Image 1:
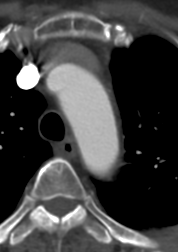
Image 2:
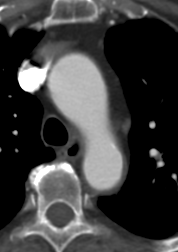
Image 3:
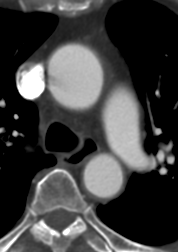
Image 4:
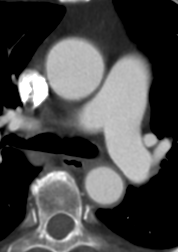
Axial CT angiogram series of the aorta from top to bottom.
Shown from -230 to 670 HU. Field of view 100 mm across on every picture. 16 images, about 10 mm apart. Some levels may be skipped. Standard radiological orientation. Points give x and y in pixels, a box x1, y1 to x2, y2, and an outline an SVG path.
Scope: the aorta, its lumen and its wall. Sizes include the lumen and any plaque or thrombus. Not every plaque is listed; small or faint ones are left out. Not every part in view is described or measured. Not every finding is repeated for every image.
Image 3. Ascending aorta x1=48 y1=44 x2=102 y2=108: single lumen, without aneurysm or stenosis, diameter about 34 mm. Descending thoracic aorta x1=84 y1=153 x2=122 y2=196: not aneurysmal, dissected or narrowed, measuring 25 by 22 mm.
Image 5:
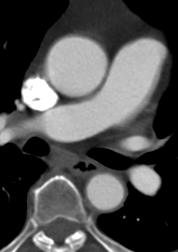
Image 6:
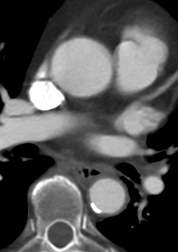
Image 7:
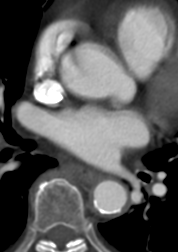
Image 7. Descending thoracic aorta x1=92 y1=181 x2=126 y2=214: no aneurysm, dissection or stenosis, diameter about 20 mm. Calcified plaque: (x=102, y=211), along the posterior wall.
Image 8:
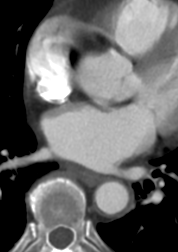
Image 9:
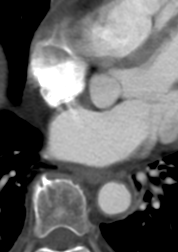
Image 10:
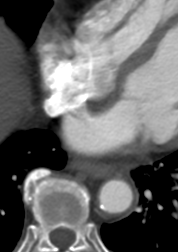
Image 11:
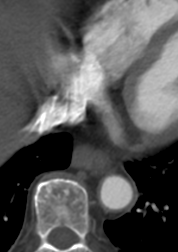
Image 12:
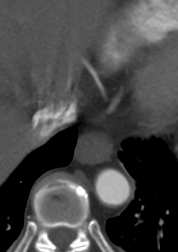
Image 10. Descending thoracic aorta x1=99 y1=180 x2=132 y2=212: not aneurysmal, dissected or narrowed, diameter about 19 mm. Calcified plaque: (x=102, y=206), along the right posterior wall.
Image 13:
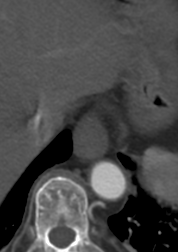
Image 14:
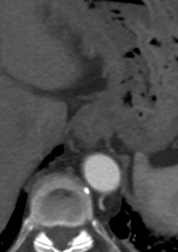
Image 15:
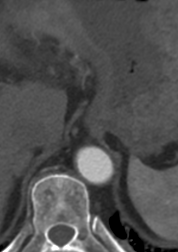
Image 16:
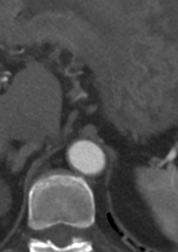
Image 14. Aorta x1=84 y1=155 x2=119 y2=192: no aneurysm, dissection or stenosis, short axis about 19 mm (oblique cut).
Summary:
No aneurysm, dissection or stenosis on these images. Atherosclerosis, with calcified plaque.